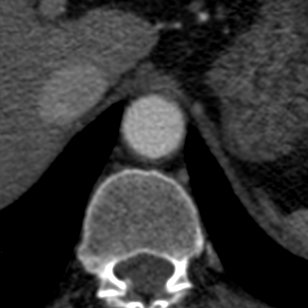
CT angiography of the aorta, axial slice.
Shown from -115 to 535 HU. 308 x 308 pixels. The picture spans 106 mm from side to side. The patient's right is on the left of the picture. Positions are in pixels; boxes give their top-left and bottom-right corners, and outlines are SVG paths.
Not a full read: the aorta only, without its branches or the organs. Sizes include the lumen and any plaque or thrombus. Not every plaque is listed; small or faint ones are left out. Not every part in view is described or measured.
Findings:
Aorta outline M150 96L171 103L182 116L178 143L158 157H148L136 151L124 135L128 108L141 97Z: single lumen, without aneurysm or stenosis, diameter about 21 mm. Contrast-filled lumen: near 290 HU.
IMPRESSION
No aneurysm, dissection or stenosis here.